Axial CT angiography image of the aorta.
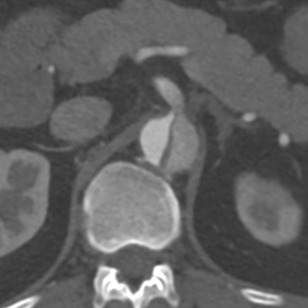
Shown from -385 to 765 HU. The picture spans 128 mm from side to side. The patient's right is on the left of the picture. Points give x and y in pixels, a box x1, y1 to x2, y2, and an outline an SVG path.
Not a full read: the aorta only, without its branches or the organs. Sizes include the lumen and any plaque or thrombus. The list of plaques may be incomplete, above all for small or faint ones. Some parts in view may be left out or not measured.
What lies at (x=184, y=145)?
False lumen of the aorta.
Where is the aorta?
x1=139 y1=110 x2=196 y2=172.
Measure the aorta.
About 24 mm across.
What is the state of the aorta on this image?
Dissection, with two lumens.
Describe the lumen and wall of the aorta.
True lumen: (x=154, y=137), along the right wall, about 410 HU. False lumen: outline M172 110L177 118L182 115L185 122L193 128L196 148L188 165L166 172L164 170L167 163L172 160L173 131L168 129L170 124L167 115Z, on the left side, near 220 HU.